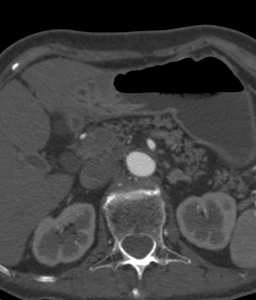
Transverse CT angiogram image through the abdomen.
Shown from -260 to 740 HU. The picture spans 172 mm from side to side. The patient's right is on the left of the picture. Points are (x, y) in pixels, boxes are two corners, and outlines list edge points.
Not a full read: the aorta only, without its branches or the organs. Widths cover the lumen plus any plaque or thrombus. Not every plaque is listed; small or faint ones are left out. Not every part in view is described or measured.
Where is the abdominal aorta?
Outline (133, 151) (145, 153) (155, 162) (154, 170) (150, 175) (136, 176) (128, 169) (126, 156).
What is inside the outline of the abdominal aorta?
Contrast-filled lumen: near 450 HU.
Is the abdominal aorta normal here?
Single lumen, without aneurysm or stenosis.
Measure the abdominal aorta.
Short axis about 16 mm (oblique cut).